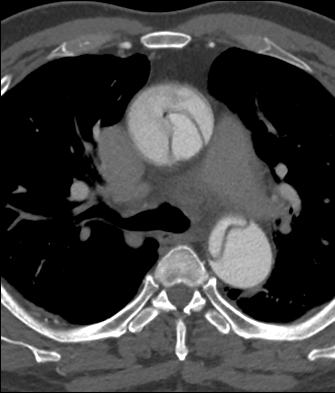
CT angiography of the chest, axial slice.
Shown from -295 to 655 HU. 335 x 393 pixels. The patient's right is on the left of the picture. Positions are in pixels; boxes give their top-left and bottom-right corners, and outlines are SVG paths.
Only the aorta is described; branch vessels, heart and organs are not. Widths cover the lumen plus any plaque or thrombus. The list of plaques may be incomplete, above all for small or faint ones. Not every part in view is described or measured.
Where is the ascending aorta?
x1=127 y1=84 x2=213 y2=165.
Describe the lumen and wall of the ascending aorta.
True lumen: (x=184, y=139), on the left posterior side, near 380 HU. False lumen: (x=148, y=130), around most of the circumference, about 320 HU.
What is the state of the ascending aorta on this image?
Dissected, with a true and a false lumen.
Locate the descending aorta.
x1=208 y1=214 x2=273 y2=292.
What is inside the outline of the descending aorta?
True lumen: (x=215, y=241), along the right anterior wall. False lumen: outline M250 220L257 224V227L261 229L268 240L273 261L270 264L268 274L257 285L251 287L233 286L221 279L212 270L210 262L220 250H223L227 234L239 228L245 221L248 225Z, near 380 HU. Non-calcified plaque or thrombus: (x=254, y=289), on the left posterior side, about 70 HU.
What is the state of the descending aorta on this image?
Dissected, with a true and a false lumen.
Stanford type A dissection, since it involves the ascending aorta.